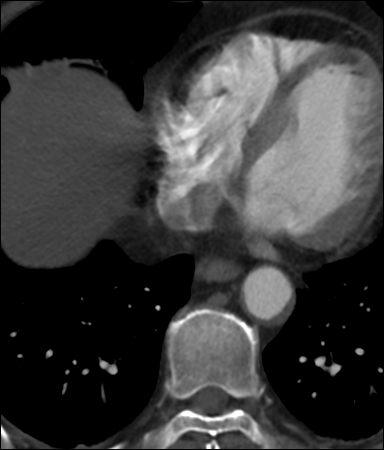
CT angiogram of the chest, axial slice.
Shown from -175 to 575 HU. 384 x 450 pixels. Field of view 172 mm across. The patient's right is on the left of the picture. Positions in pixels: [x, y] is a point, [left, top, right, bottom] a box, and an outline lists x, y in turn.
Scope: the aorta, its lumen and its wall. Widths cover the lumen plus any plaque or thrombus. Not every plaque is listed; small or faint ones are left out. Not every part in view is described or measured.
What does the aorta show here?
[{"segment": "descending aorta", "location": "outline [264, 269, 274, 269, 286, 278, 293, 288, 293, 306, 288, 314, 278, 321, 259, 321, 252, 317, 245, 307, 245, 283, 253, 272]", "finding": "single lumen, without aneurysm or stenosis", "size": "diameter about 23 mm", "patent lumen": "[266, 292], near 290 HU", "non-calcified wall material": "outline [290, 297, 293, 297, 293, 306, 288, 314, 281, 320, 270, 321], on the left posterior side, near 40 HU"}]